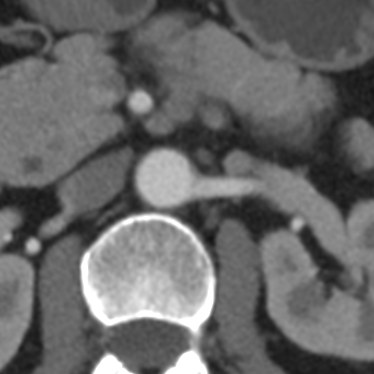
CT angiogram of the abdomen, axial slice.
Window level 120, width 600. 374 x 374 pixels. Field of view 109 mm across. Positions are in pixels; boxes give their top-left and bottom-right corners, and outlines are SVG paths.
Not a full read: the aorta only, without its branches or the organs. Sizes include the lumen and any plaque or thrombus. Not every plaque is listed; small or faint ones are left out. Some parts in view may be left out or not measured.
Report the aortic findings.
Abdominal aorta: x1=135 y1=151 x2=199 y2=207
- finding: unremarkable
- size: diameter about 17 mm
- lumen: near 260 HU